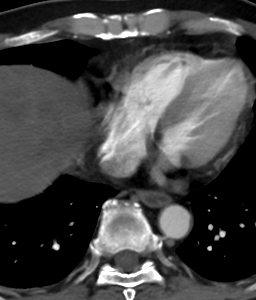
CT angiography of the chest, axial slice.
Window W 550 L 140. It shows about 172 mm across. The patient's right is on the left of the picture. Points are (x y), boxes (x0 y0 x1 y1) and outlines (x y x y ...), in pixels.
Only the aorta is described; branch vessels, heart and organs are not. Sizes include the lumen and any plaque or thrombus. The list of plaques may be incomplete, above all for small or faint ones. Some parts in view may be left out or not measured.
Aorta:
Descending aorta (161 207 187 237): single lumen, without aneurysm or stenosis, 21 x 18 mm. Lumen: about 230 HU.
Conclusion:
No aneurysm, dissection or stenosis here.